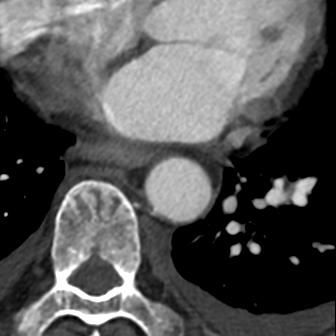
Axial CT angiogram image of the chest.
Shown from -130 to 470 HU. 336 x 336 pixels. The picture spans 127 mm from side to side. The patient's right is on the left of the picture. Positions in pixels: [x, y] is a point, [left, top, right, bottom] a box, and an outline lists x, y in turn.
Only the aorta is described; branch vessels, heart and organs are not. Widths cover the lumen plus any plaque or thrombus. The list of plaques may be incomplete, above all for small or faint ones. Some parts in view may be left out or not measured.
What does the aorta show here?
Descending thoracic aorta: [147, 159, 209, 220]
- finding: not aneurysmal, dissected or narrowed
- size: diameter about 24 mm